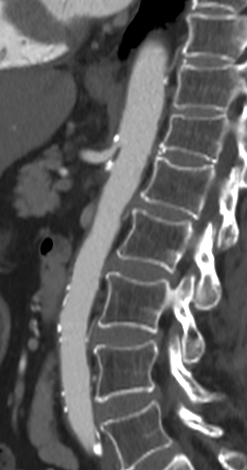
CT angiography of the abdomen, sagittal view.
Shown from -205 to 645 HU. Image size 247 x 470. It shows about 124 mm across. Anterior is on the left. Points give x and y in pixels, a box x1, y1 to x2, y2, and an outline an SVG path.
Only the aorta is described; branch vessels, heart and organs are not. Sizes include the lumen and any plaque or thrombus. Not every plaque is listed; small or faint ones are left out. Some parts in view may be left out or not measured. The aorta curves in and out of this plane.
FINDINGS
Aorta from the diaphragm to the abdominal part outline M151 32L163 33V66L170 75L162 79L147 168L119 214L90 301L84 356L92 416L74 428L62 394L57 320L65 308L63 288L77 250L93 231L120 155L130 80L141 52L156 43L145 38Z: no aneurysm, dissection or stenosis, up to about 17 mm wide on this picture. Non-calcified plaque or thrombus: outline M151 32H162L164 38L146 39L145 37Z. Wall calcification: (x=59, y=328); (x=63, y=393); (x=66, y=409).
Conclusion:
No aneurysm, dissection or stenosis here. Atherosclerosis, with calcified and non-calcified wall material.